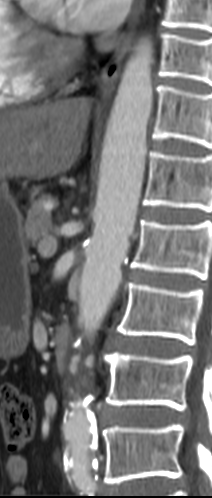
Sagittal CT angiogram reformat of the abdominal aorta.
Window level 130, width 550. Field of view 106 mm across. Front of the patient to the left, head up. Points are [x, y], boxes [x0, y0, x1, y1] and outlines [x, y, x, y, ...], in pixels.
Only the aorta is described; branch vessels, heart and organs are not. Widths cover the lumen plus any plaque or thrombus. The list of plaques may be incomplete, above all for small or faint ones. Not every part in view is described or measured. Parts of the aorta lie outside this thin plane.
Findings:
Aorta from the diaphragm to the abdominal part outline [141, 38, 152, 49, 144, 171, 128, 261, 120, 268, 128, 276, 95, 330, 91, 353, 97, 491, 79, 495, 64, 486, 62, 422, 68, 413, 60, 383, 67, 378, 68, 353, 76, 349, 71, 327, 94, 231, 107, 123]: not aneurysmal, dissected or narrowed, greatest width here about 22 mm. Contrast-filled lumen: [120, 180]. Non-calcified wall material: outline [75, 317, 85, 335, 95, 337, 94, 351, 86, 356, 85, 365, 92, 368, 97, 381, 93, 394, 87, 392, 65, 405, 64, 368, 68, 364, 74, 375, 79, 360, 74, 354, 68, 361, 68, 353, 82, 343, 81, 336, 72, 338]; [124, 278]. Wall calcification: [66, 462]; [77, 343]; [95, 463]; [96, 477]; [126, 260].
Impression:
No aneurysm, dissection or stenosis here. Atherosclerosis, with calcified and non-calcified wall material.